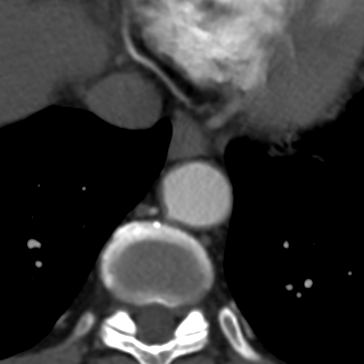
Transverse CT angiography image through the chest.
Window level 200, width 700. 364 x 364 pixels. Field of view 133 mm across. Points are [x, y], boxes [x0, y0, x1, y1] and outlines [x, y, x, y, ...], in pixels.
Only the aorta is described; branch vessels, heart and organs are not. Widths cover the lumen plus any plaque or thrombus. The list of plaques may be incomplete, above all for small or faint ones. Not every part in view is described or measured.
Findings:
Descending aorta outline [190, 163, 204, 163, 217, 170, 229, 188, 229, 207, 215, 223, 189, 224, 167, 215, 164, 180, 173, 170]: no aneurysm, dissection or stenosis, 25 x 23 mm.
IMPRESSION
No aneurysm, dissection or stenosis here.